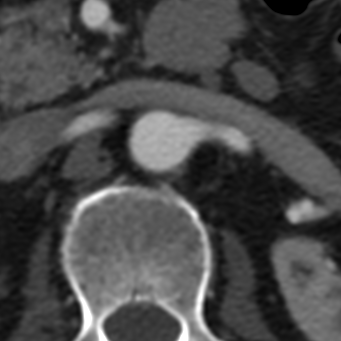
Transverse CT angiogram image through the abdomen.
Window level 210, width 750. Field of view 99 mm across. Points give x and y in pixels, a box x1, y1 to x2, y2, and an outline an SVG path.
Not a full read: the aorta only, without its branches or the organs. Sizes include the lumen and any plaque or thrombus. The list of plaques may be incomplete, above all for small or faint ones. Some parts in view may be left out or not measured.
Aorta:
Abdominal aorta outline M151 113L192 120L200 128V137L176 163L167 167H150L134 153L136 123Z: not aneurysmal, dissected or narrowed, short axis about 16 mm (oblique cut). Lumen: about 340 HU.
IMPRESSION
No aneurysm, dissection or stenosis here.